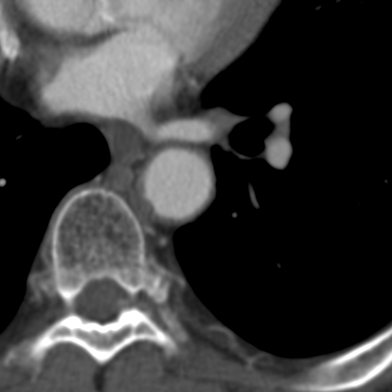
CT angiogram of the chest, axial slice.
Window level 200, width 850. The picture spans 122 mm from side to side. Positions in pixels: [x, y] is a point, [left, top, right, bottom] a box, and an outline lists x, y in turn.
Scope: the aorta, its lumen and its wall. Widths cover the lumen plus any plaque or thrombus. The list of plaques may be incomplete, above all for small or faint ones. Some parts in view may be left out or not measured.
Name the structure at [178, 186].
Lumen of the descending thoracic aorta.
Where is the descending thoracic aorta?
[138, 142, 212, 218].
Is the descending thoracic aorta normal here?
Not aneurysmal, dissected or narrowed.
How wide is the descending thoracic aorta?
26 x 21 mm.
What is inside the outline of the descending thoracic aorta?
Lumen: about 320 HU. Non-calcified plaque or thrombus: [148, 207], on the right posterior side, about 60 HU.